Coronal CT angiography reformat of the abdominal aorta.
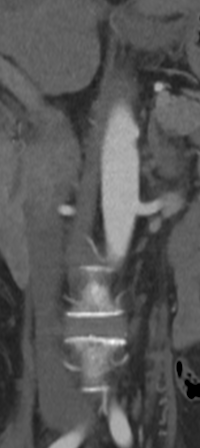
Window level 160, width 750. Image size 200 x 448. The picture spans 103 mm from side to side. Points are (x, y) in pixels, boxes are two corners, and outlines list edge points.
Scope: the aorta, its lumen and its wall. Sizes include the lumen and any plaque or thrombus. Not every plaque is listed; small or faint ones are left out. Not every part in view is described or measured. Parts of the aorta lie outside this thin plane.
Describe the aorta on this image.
Aorta from the diaphragm to the abdominal part (103, 111)-(143, 256): normal, up to about 18 mm wide on this picture.